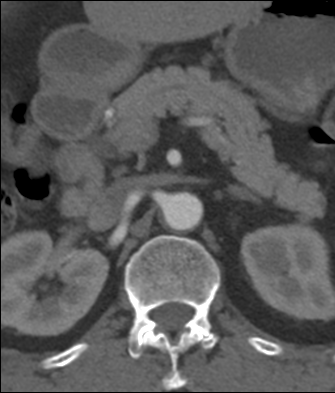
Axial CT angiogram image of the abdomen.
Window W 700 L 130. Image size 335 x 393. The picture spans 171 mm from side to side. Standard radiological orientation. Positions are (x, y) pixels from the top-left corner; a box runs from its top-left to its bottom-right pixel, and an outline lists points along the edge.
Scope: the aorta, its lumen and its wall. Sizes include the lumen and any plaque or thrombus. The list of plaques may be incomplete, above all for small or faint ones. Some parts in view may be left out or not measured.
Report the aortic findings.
Abdominal aorta outline (181, 194) (188, 194) (199, 203) (199, 214) (198, 219) (190, 227) (175, 228) (166, 220) (162, 201) (167, 195): single lumen, without aneurysm or stenosis, measuring 20 by 18 mm.